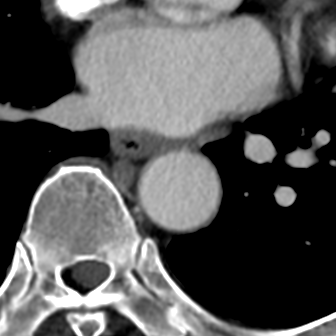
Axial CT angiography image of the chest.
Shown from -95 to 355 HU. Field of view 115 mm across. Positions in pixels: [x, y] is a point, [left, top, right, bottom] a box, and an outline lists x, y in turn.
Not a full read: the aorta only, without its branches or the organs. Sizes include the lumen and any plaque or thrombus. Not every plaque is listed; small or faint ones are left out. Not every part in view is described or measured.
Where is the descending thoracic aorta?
[140, 153, 217, 228].
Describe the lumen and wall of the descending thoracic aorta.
Contrast-filled lumen: near 210 HU.
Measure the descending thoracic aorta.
Diameter about 26 mm.
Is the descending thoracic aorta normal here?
Not aneurysmal, dissected or narrowed.